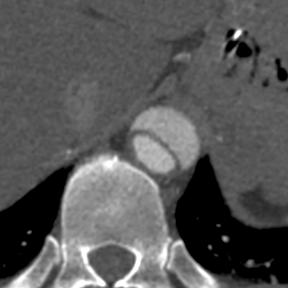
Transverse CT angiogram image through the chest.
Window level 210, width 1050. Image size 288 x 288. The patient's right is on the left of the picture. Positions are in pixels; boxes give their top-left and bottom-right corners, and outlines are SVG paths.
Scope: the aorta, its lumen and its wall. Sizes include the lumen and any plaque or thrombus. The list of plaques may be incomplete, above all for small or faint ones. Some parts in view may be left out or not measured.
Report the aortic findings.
Descending aorta: x1=128 y1=109 x2=199 y2=177
- finding: dissection, with two lumens
- true lumen: (x=153, y=155), on the right posterior side, about 420 HU
- false lumen: outline M150 109H172L194 126L199 149L186 166L154 131L133 129L135 119Z, on the left anterior side, near 340 HU
- non-calcified wall material: (x=131, y=149), on the right side, about 80 HU